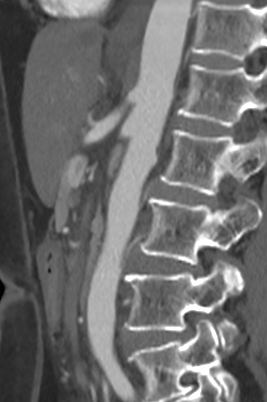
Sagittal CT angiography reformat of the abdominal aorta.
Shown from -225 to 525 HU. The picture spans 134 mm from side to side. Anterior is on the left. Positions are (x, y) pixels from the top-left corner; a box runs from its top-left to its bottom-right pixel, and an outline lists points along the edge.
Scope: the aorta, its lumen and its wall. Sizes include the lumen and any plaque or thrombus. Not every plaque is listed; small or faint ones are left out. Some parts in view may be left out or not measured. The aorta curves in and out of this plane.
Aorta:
Aorta from the descending thoracic part to the abdominal part outline (154, 0) (192, 0) (192, 9) (173, 99) (156, 147) (157, 159) (141, 188) (114, 301) (113, 351) (122, 371) (103, 371) (87, 333) (87, 293) (105, 238) (111, 188) (127, 147) (123, 133) (129, 113) (127, 93) (137, 81): not aneurysmal, dissected or narrowed, greatest width here about 21 mm.
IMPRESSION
No aneurysm, dissection or stenosis here.